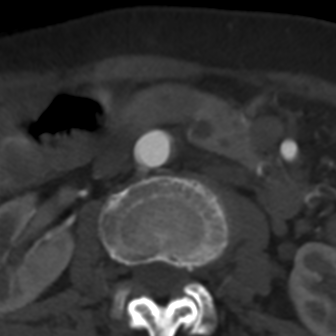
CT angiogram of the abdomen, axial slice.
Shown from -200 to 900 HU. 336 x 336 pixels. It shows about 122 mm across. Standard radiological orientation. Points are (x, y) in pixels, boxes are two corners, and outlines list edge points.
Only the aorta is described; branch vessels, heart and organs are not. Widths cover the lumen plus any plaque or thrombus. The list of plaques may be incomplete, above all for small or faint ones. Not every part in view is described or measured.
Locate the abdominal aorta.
(136, 132)-(174, 166).
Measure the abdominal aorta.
15 x 12 mm.
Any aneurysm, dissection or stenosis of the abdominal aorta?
Not aneurysmal, dissected or narrowed.
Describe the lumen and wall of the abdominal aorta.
Contrast-filled lumen: near 510 HU.